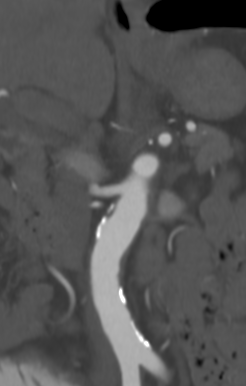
CT angiogram of the abdomen, coronal view.
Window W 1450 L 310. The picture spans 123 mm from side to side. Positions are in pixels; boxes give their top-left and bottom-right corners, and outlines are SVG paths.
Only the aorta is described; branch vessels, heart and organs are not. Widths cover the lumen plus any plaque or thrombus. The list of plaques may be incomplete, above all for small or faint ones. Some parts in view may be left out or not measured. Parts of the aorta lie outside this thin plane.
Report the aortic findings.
Abdominal aorta outline M140 156L157 162V175L150 177L158 185L156 208L143 217L120 257L126 264L119 267L120 290L133 325L158 358H117L94 305L87 264L97 222L109 202L119 200L118 185Z: not aneurysmal, dissected or narrowed, greatest width here about 19 mm. Non-calcified plaque or thrombus: outline M149 181L156 185V195L153 197V207L150 210L147 209V199L150 193L147 185Z, near 90 HU. Wall calcification: (x=98, y=234); (x=122, y=298); (x=146, y=343).